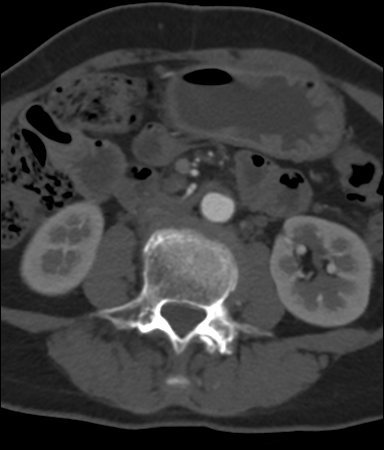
Transverse CT angiogram image through the abdomen.
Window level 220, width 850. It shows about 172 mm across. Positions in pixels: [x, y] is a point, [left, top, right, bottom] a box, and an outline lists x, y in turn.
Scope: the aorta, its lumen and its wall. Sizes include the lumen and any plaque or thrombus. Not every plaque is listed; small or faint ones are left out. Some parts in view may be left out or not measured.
Findings:
Abdominal aorta [203, 188, 231, 219]: not aneurysmal, dissected or narrowed, measuring 15 by 13 mm. Lumen: [216, 207]. Non-calcified wall material: outline [213, 188, 226, 188, 231, 193, 231, 198, 212, 192], along the left anterior wall.
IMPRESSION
No aneurysm, dissection or stenosis here. Atherosclerosis, with non-calcified plaque or thrombus.